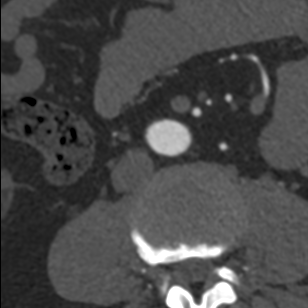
Transverse CT angiogram image through the abdomen.
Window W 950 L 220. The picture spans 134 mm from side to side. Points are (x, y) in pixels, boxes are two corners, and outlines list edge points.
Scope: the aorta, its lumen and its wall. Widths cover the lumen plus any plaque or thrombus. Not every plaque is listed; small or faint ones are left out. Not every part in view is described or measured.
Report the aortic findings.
Abdominal aorta (147, 121)-(189, 154): not aneurysmal, dissected or narrowed, short axis about 15 mm (oblique cut).